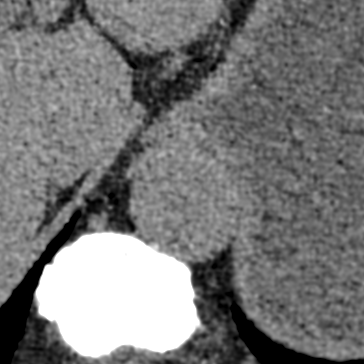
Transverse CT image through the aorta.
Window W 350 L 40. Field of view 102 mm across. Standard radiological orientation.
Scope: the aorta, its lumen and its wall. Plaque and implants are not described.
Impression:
No intravenous contrast. Attenuation in the aorta is near 50 HU. No aortic aneurysm.